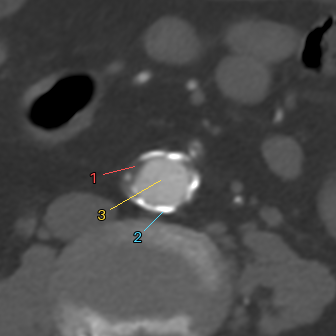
Transverse CT angiography image through the abdomen.
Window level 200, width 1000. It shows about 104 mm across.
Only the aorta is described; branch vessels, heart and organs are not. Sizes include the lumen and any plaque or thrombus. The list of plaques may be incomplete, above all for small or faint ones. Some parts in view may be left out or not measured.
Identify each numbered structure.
1. Non-calcified plaque or thrombus in the abdominal aorta.
2. Calcified plaque in the abdominal aorta.
3. Patent lumen of the abdominal aorta.
No aneurysm, dissection or stenosis here. Atherosclerosis, with calcified and non-calcified wall material.